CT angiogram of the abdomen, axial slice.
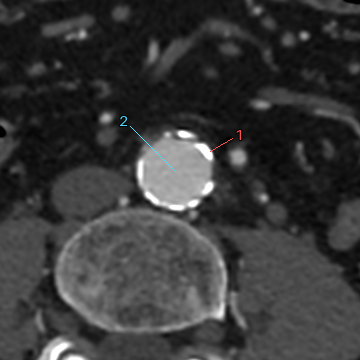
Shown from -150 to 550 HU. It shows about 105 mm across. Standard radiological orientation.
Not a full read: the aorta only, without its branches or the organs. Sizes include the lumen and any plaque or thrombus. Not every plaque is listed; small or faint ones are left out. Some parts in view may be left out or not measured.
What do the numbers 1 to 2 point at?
1. Calcified plaque in the abdominal aorta.
2. Patent lumen of the abdominal aorta.
No aneurysm, dissection or stenosis here. Atherosclerosis, with calcified plaque.